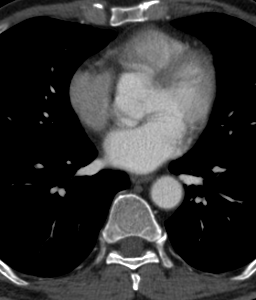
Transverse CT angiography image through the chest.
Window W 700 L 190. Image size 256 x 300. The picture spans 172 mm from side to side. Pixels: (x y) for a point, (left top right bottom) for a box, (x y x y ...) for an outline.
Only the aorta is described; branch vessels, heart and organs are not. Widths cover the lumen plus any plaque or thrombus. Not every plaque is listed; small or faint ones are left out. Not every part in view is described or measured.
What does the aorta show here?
Descending aorta: (152 177 181 207)
- finding: unremarkable
- size: 21 x 20 mm